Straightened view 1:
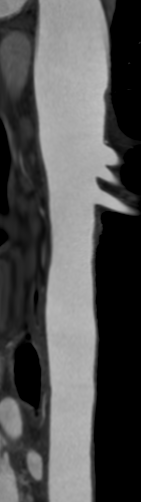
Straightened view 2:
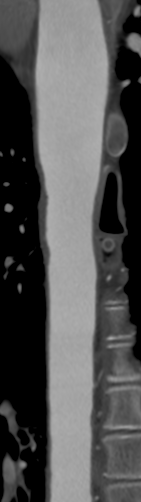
CT angiography: the aorta straightened along its center line, two perpendicular views.
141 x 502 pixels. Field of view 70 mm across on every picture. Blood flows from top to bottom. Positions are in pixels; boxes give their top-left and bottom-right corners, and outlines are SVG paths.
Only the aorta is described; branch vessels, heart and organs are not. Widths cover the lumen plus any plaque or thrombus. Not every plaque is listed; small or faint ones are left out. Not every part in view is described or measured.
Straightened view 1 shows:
Aorta from the ascending part to the descending thoracic part x1=33 y1=0 x2=112 y2=501: borderline in width in the ascending part, below aneurysm size; no dissection or stenosis, up to about 38 mm wide on this picture.
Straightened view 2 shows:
Aorta from the ascending part to the descending thoracic part x1=34 y1=0 x2=109 y2=501: borderline calibre in the ascending part; not dissected or narrowed, greatest width here about 37 mm.
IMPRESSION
Borderline calibre of the ascending aorta.